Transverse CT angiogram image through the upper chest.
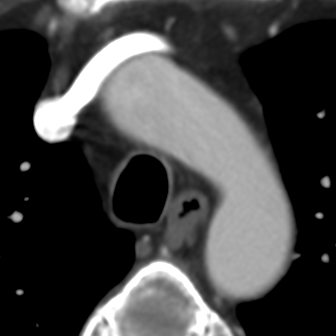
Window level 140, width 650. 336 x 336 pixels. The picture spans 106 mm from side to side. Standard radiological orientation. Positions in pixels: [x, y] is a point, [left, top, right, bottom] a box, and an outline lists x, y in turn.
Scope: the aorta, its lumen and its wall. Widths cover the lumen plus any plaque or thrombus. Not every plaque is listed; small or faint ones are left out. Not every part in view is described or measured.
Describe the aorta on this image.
[{"segment": "aortic arch", "location": "outline [145, 57, 161, 57, 212, 95, 247, 134, 276, 186, 285, 223, 283, 259, 253, 291, 231, 291, 223, 287, 210, 268, 212, 227, 227, 199, 222, 182, 193, 160, 181, 158, 168, 145, 147, 141, 132, 126, 125, 126, 108, 102, 108, 87, 116, 73]", "finding": "unremarkable", "size": "cut lengthwise, about 23 mm wide", "lumen": "near 250 HU"}]